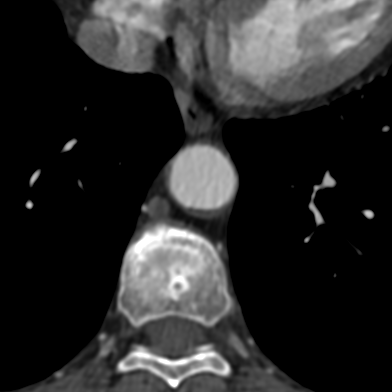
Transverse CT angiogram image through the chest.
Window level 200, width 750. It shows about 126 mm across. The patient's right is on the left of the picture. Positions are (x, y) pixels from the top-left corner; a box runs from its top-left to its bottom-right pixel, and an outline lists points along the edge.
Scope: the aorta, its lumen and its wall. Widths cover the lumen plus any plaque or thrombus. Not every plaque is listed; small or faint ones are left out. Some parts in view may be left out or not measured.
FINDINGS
Descending thoracic aorta (172, 147)-(235, 216): single lumen, without aneurysm or stenosis, about 22 mm across.
Conclusion:
No aneurysm, dissection or stenosis here.